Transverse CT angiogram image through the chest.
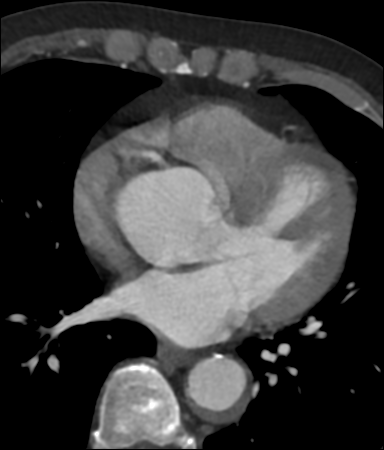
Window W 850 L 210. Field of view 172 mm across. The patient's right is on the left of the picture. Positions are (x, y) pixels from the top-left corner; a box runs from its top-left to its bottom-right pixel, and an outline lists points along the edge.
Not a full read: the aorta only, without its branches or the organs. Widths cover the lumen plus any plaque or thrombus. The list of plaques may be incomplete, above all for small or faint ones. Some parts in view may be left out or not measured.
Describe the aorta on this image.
Descending aorta outline (212, 354) (224, 354) (238, 359) (249, 373) (248, 401) (242, 411) (229, 420) (210, 420) (200, 416) (191, 407) (186, 396) (186, 378) (189, 372): not aneurysmal, dissected or narrowed, diameter about 30 mm. Patent lumen: outline (205, 359) (231, 360) (243, 370) (245, 384) (239, 396) (232, 405) (221, 410) (203, 407) (189, 395) (189, 375) (195, 366). Non-calcified wall material: outline (246, 384) (249, 384) (248, 401) (242, 411) (229, 420) (206, 419) (200, 416) (188, 401) (188, 398) (191, 398) (200, 407) (213, 411) (225, 410) (234, 404), along the posterior wall, about 60 HU. Wall calcification: (218, 356), on the anterior side.